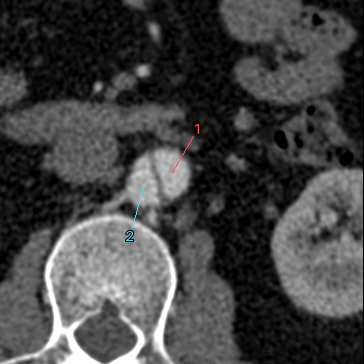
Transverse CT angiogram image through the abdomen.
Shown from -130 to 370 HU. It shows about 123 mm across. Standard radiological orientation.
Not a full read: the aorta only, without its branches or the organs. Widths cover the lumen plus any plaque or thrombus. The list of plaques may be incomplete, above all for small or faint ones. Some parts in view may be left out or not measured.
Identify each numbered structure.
1. True lumen of the abdominal aorta.
2. False lumen of the abdominal aorta.
Dissection of the abdominal aorta.